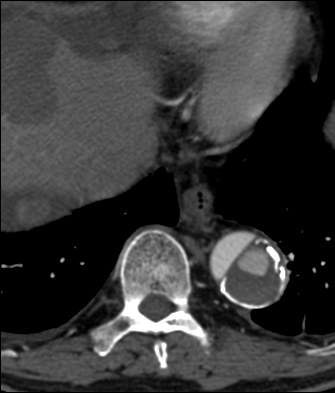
Transverse CT angiogram image through the chest.
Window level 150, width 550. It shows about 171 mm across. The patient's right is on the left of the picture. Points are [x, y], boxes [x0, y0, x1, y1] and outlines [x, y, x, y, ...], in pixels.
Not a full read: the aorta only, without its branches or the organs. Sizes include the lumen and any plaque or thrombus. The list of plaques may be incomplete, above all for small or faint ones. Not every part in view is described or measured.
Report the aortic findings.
Descending aorta: [211, 232, 286, 308]
- finding: dissection, with two lumens
- size: 42 x 36 mm
- true lumen: [228, 250], along the right anterior wall, near 240 HU
- false lumen: [255, 262], on the left anterior side, about 160 HU
- non-calcified wall material: outline [234, 261, 241, 270, 259, 276, 264, 275, 267, 268, 271, 266, 279, 282, 271, 303, 266, 306, 261, 303, 245, 303, 234, 298, 228, 292, 225, 281, 227, 271], on the posterior side; [255, 247], on the anterior side
- wall calcification: [222, 289], along the right posterior wall; [274, 255], along the left wall